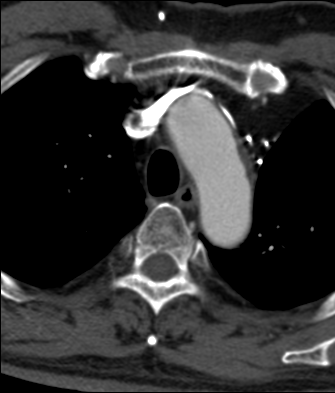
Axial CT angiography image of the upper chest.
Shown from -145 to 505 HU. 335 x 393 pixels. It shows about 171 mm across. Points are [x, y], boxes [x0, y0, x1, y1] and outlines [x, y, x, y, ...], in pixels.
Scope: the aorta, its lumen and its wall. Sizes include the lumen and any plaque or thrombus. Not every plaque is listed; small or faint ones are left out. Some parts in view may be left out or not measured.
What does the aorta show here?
Aortic arch outline [190, 96, 202, 97, 219, 113, 228, 127, 239, 137, 251, 159, 254, 170, 253, 190, 248, 199, 248, 222, 243, 233, 230, 243, 220, 243, 207, 233, 203, 224, 197, 180, 183, 160, 168, 124, 170, 112]: not aneurysmal, dissected or narrowed, cut lengthwise, about 29 mm wide. Contrast-filled lumen: near 270 HU. Non-calcified wall material: outline [233, 132, 239, 137, 240, 143, 251, 159, 251, 166, 254, 170, 252, 188, 249, 186, 245, 177, 245, 169, 237, 155, 236, 143, 232, 137].